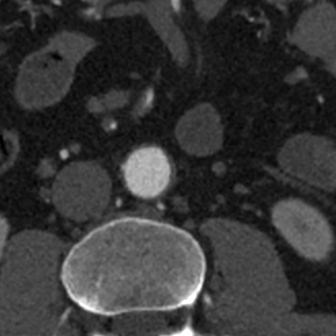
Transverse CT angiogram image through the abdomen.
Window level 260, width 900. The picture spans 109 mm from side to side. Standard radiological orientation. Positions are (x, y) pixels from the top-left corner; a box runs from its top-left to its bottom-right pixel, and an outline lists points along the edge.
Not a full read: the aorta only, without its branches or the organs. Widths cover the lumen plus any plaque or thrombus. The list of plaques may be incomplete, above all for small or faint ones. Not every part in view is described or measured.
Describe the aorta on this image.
[{"segment": "abdominal aorta", "location": "outline (143, 148) (158, 148) (168, 162) (168, 182) (156, 196) (139, 196) (126, 185) (124, 162)", "finding": "no aneurysm, dissection or stenosis", "size": "diameter about 16 mm"}]